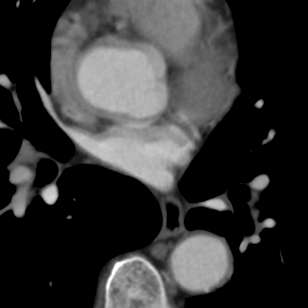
CT angiogram of the chest, axial slice.
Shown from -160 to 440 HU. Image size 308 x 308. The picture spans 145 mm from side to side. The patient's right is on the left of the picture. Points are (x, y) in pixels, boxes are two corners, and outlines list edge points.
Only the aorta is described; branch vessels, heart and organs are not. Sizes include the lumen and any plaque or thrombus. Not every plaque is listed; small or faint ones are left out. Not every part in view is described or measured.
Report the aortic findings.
Proximal ascending aorta (78, 49)-(165, 117): no dissection or stenosis seen; the true width is hard to judge on this cut, short axis about 32 mm (oblique cut).
Descending thoracic aorta (173, 238)-(225, 288): no aneurysm, dissection or stenosis, about 25 mm across.